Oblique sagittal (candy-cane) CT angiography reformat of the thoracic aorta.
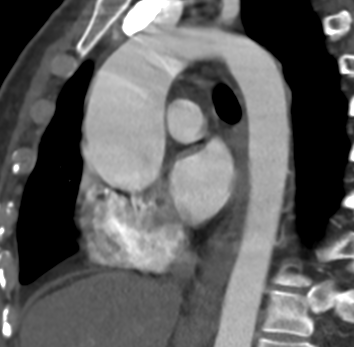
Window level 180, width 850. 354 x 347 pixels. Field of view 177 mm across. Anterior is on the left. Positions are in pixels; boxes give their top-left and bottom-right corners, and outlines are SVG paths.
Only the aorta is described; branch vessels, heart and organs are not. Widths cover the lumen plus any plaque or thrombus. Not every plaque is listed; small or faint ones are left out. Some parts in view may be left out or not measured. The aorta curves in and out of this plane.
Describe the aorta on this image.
Aorta from the ascending part to the diaphragm: outline M172 11H180L177 28H215L256 44L271 57L285 94V179L249 346H214L252 193L248 109L226 60L204 56L166 69L179 72L163 102V150L85 149L98 70L159 12Z
- finding: borderline in width in the ascending part, below aneurysm size; no dissection or stenosis
- size: greatest width here about 38 mm